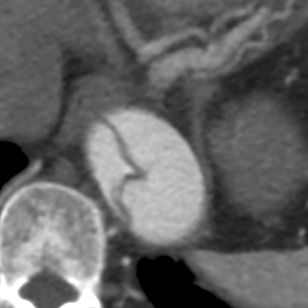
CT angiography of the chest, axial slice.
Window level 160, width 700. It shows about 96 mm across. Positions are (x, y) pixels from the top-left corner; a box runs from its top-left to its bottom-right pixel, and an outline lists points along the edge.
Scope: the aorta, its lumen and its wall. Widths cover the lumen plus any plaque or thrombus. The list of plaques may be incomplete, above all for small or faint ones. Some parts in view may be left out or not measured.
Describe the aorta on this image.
Descending thoracic aorta: (89, 111)-(202, 241)
- finding: dissection
- size: about 30 mm wide, cut at a slant
- true lumen: (104, 153), along the right wall; (125, 122), on the right anterior side
- false lumen: (166, 203), along the left posterior wall, near 320 HU